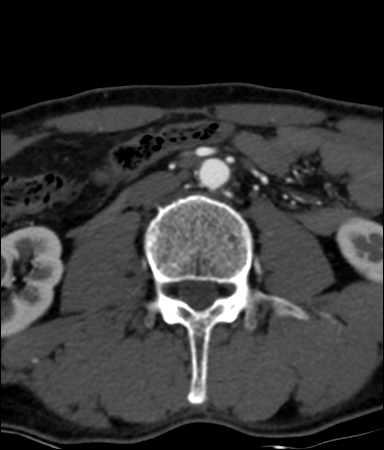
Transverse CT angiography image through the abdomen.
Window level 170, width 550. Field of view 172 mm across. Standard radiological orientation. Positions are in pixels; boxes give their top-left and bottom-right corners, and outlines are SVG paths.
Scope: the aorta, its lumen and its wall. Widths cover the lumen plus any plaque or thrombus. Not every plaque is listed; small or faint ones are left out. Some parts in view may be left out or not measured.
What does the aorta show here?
Abdominal aorta x1=198 y1=158 x2=228 y2=188: single lumen, without aneurysm or stenosis, diameter about 14 mm.